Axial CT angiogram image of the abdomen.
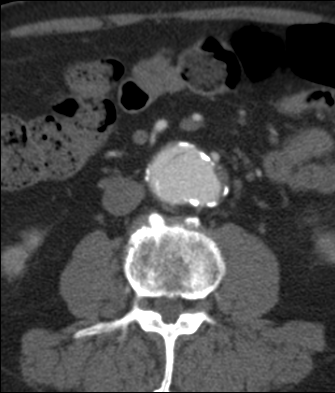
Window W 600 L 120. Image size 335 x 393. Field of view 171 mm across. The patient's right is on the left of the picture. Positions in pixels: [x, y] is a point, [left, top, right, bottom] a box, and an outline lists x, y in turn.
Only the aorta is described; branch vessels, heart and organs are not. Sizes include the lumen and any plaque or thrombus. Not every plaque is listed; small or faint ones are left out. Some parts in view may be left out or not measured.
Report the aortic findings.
Abdominal aorta: [147, 141, 228, 206]
- finding: aneurysm
- size: short axis about 31 mm (oblique cut)
- patent lumen: outline [177, 144, 184, 151, 188, 148, 199, 151, 201, 159, 213, 167, 220, 183, 217, 199, 210, 198, 202, 204, 192, 195, 185, 197, 181, 203, 172, 200, 166, 202, 152, 190, 149, 185, 155, 166, 152, 161, 168, 145, 172, 147]
- non-calcified wall material: outline [216, 165, 223, 170, 227, 178, 223, 187, 214, 171], on the left side
- wall calcification: [183, 144], on the anterior side; [194, 202], along the posterior wall; [205, 157], along the left anterior wall; [211, 204], along the left posterior wall; [226, 190], on the left side